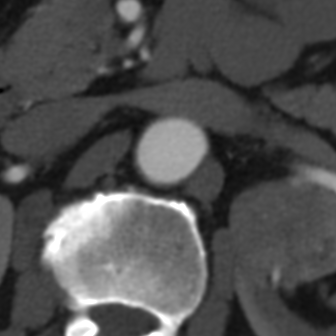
Axial CT angiography image of the abdomen.
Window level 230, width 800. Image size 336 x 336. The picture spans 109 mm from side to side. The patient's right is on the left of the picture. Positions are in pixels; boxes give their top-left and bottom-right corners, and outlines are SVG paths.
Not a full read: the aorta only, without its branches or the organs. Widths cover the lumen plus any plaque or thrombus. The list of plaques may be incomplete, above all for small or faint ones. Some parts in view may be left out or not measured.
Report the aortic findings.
Abdominal aorta: x1=138 y1=118 x2=205 y2=181
- finding: no aneurysm, dissection or stenosis
- size: measuring 23 by 19 mm